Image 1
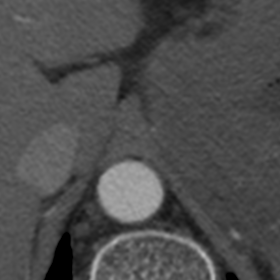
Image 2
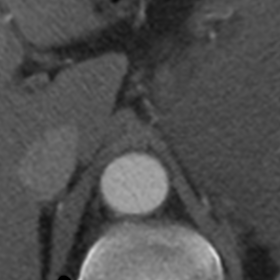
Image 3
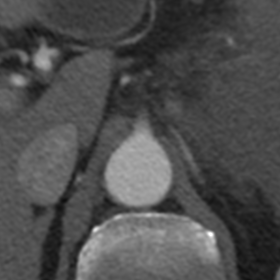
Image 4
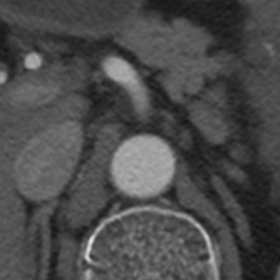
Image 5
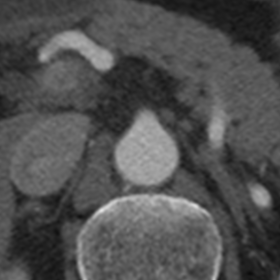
Axial CT angiography series of the aorta from top to bottom.
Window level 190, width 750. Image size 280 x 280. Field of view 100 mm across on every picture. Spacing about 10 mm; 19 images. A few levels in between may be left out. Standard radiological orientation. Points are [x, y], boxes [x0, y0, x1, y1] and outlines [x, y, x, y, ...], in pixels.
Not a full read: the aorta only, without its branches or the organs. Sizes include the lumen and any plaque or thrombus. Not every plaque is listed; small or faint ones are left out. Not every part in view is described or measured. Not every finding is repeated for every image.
Image 5. Aorta [116, 129, 175, 182]: single lumen, without aneurysm or stenosis, diameter about 20 mm.
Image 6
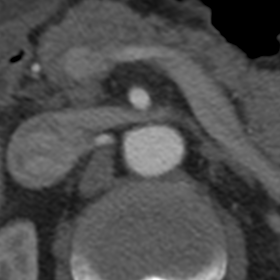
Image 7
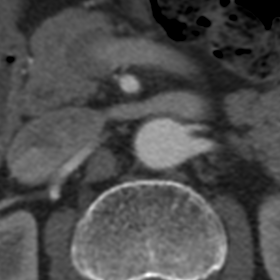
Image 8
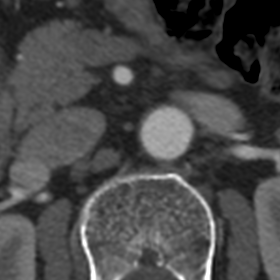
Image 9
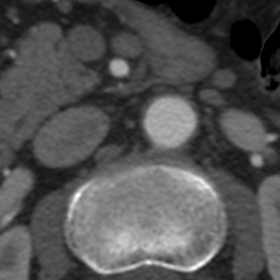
Image 9. Abdominal aorta [146, 99, 193, 147]: single lumen, without aneurysm or stenosis, diameter about 17 mm.
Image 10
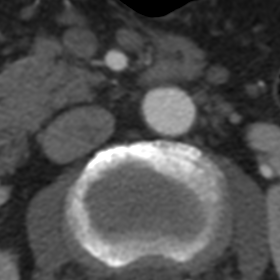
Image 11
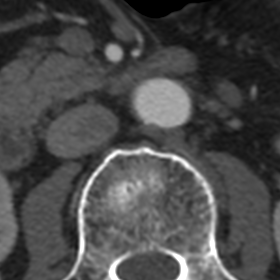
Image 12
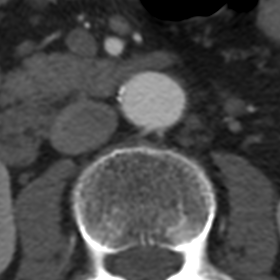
Image 10. Abdominal aorta [144, 89, 193, 133]: single lumen, without aneurysm or stenosis, 18 x 16 mm.
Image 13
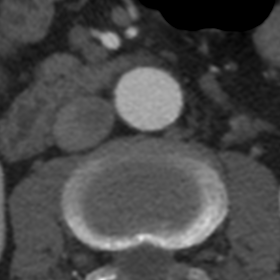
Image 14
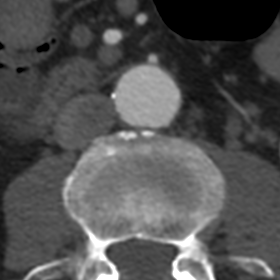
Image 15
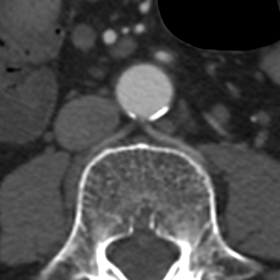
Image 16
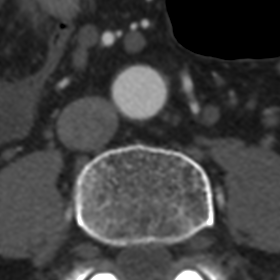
Image 14. Abdominal aorta [112, 67, 180, 126]: no aneurysm, dissection or stenosis, measuring 24 by 21 mm. Calcified plaque: [113, 95], on the right side.
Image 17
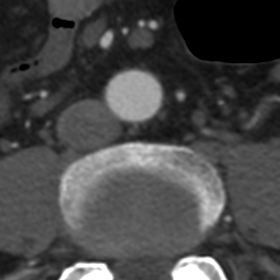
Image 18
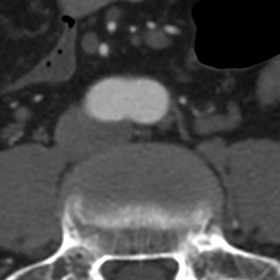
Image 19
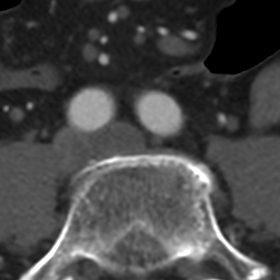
Image 19. Right iliac artery [104, 101]: no dissection or stenosis seen. Left iliac artery [140, 95, 175, 131]: single lumen, without aneurysm or stenosis, measuring 14 by 12 mm.
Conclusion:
No aneurysm, dissection or stenosis on these images. Atherosclerosis, with calcified plaque.